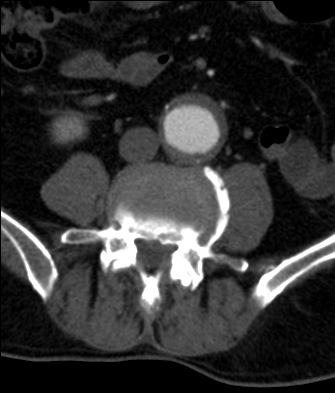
Transverse CT angiogram image through the abdomen.
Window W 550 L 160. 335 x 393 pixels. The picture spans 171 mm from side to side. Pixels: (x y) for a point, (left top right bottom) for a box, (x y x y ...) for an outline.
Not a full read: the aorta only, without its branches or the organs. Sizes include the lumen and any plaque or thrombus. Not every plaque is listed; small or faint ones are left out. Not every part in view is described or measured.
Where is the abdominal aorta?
(159 93 226 163).
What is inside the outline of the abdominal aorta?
Lumen: outline (190 106 207 111 213 118 218 131 216 141 205 151 185 151 169 142 166 137 166 117 175 109), about 260 HU. Non-calcified wall material: (194 101), around most of the circumference, about 50 HU.
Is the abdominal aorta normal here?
Aneurysm.
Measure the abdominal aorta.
Diameter about 35 mm.